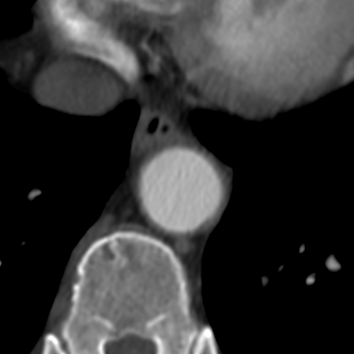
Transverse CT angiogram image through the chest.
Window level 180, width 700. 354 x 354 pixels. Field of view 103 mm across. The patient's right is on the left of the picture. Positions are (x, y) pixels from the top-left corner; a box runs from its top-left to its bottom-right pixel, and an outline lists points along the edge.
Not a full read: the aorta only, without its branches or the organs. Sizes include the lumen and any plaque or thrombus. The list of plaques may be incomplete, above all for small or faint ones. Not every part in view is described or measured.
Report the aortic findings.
[{"segment": "descending aorta", "location": "(141, 150)-(232, 230)", "finding": "not aneurysmal, dissected or narrowed", "size": "27 x 23 mm", "contrast-filled lumen": "near 310 HU", "non-calcified plaque or thrombus": "outline (222, 194) (232, 201) (232, 211) (227, 216) (220, 214) (209, 227) (201, 227) (200, 223) (215, 211), along the left posterior wall, about 20 HU"}]